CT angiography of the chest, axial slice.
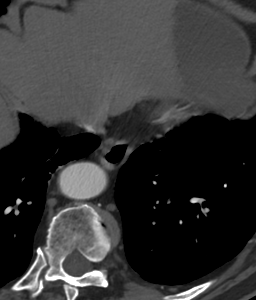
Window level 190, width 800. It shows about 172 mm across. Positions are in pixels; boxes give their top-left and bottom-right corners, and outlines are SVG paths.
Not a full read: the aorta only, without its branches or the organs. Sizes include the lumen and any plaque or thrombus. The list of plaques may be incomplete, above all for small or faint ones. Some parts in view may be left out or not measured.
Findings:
Descending thoracic aorta x1=60 y1=163 x2=105 y2=198: no aneurysm, dissection or stenosis, short axis about 24 mm (oblique cut). Patent lumen: about 290 HU.
IMPRESSION
No aneurysm, dissection or stenosis here.